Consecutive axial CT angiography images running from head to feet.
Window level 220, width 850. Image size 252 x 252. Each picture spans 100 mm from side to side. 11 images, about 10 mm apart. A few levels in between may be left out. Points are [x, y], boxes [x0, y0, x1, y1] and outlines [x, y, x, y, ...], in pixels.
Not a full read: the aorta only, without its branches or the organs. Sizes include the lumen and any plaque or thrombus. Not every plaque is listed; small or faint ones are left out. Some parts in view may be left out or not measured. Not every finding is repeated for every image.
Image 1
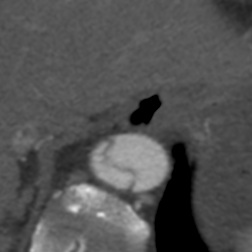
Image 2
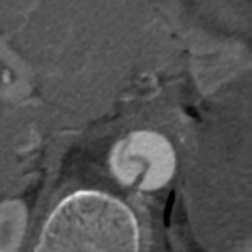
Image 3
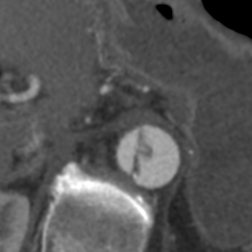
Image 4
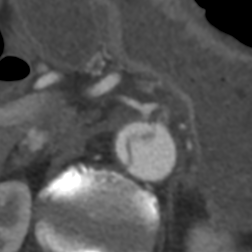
Image 4. Aorta [116, 123, 174, 180]: dissection, with two lumens, measuring 25 by 22 mm. True lumen: [133, 131], on the right anterior side. False lumen: [152, 158], on the left posterior side, about 340 HU.
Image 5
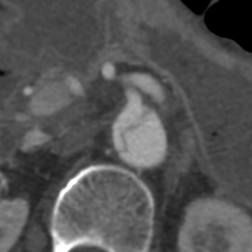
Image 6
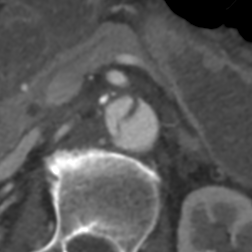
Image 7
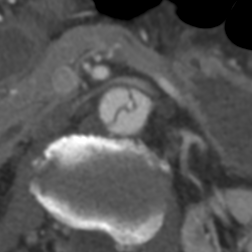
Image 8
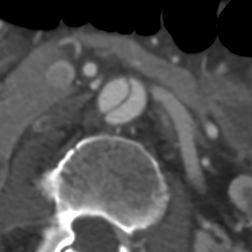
Image 8. Abdominal aorta [99, 80, 144, 122]: dissection, measuring 19 by 17 mm. True lumen: [114, 93], on the right anterior side. False lumen: [130, 109], on the left posterior side, near 330 HU.
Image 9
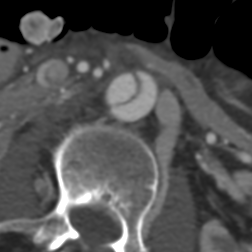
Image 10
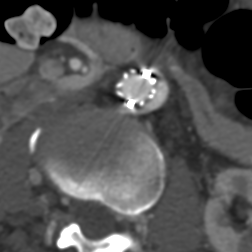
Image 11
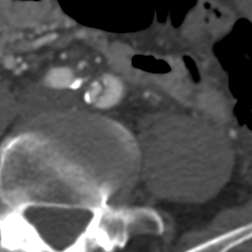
Image 11. Left iliac artery [85, 75, 120, 106]: dissection, with two lumens, short axis about 13 mm (oblique cut). True lumen: [95, 90], on the right side. False lumen: [112, 91], on the left side, near 320 HU.
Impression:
Dissection of the aorta and left iliac artery, seen from images 1 to 11, widest on image 2 (short axis about 23 mm).